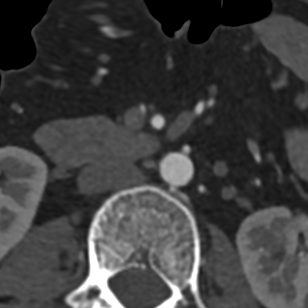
Transverse CT angiography image through the abdomen.
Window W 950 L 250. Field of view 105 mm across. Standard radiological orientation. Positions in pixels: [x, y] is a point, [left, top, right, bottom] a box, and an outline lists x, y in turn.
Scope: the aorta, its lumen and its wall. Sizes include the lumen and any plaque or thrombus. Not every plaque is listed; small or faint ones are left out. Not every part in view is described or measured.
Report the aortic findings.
Abdominal aorta: [161, 154, 191, 184]
- finding: not aneurysmal, dissected or narrowed
- size: diameter about 11 mm
- lumen: near 390 HU